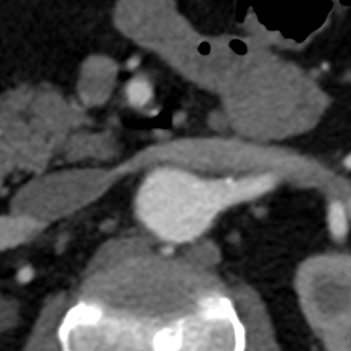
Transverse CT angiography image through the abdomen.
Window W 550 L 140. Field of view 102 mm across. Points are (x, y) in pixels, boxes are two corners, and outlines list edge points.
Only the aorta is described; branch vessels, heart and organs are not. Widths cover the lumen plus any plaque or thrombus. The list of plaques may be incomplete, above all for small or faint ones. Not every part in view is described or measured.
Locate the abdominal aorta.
Outline (157, 169) (190, 173) (209, 192) (213, 216) (209, 225) (192, 239) (162, 239) (138, 215) (141, 187).
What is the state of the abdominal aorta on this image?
No aneurysm, dissection or stenosis.
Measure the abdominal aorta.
Diameter about 21 mm.
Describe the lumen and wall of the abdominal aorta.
Contrast-filled lumen: about 260 HU.